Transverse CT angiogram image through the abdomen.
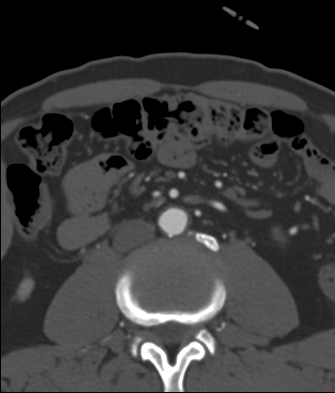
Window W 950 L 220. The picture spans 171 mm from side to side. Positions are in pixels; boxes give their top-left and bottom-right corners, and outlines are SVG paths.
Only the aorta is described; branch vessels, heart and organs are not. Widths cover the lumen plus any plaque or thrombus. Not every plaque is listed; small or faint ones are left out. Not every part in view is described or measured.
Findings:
Abdominal aorta x1=157 y1=208 x2=193 y2=239: single lumen, without aneurysm or stenosis, measuring 19 by 15 mm. Lumen: outline M168 208H179L186 213L188 218L185 228L171 237L159 225V217Z, near 400 HU. Non-calcified wall material: (x=190, y=224), on the left side.
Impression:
No aneurysm, dissection or stenosis here. Atherosclerosis, with non-calcified plaque or thrombus.